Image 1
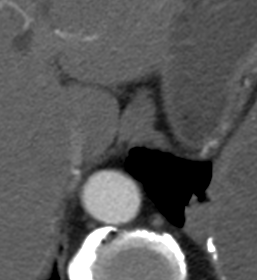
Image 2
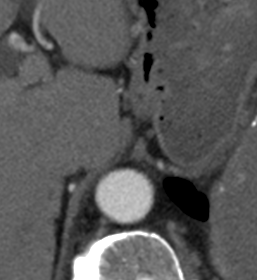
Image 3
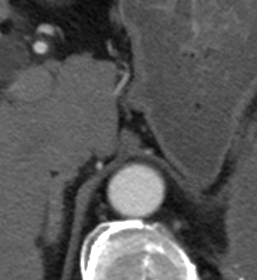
CT angiogram of the aorta, axial stack going downward.
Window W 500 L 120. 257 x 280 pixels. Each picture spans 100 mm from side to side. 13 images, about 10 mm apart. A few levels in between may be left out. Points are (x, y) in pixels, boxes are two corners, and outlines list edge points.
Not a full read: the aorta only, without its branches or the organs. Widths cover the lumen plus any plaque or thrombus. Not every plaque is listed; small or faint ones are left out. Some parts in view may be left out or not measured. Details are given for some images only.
Image 1. Aorta outline (100, 171) (120, 173) (137, 188) (139, 206) (130, 220) (105, 223) (85, 208) (83, 187) (92, 174): no aneurysm, dissection or stenosis, 23 x 20 mm.
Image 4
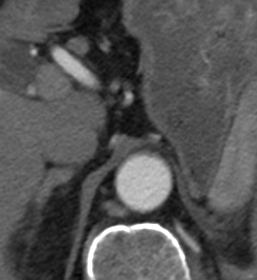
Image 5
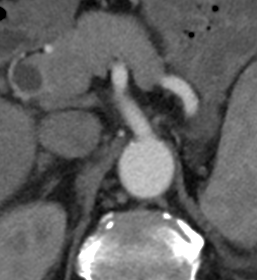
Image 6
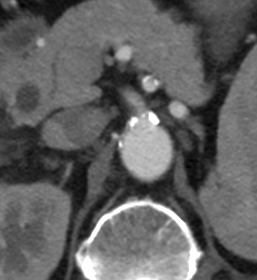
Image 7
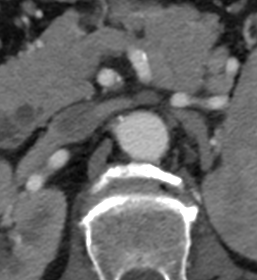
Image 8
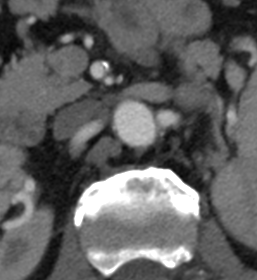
Image 5. Aorta outline (141, 124) (151, 128) (154, 137) (173, 157) (170, 182) (157, 196) (148, 198) (131, 194) (119, 175) (121, 154) (136, 139) (136, 128): not aneurysmal, dissected or narrowed, short axis about 21 mm (oblique cut).
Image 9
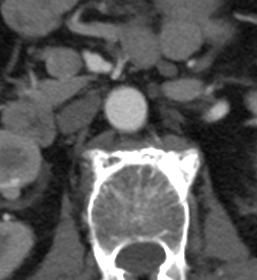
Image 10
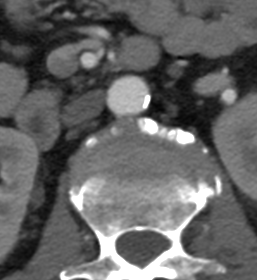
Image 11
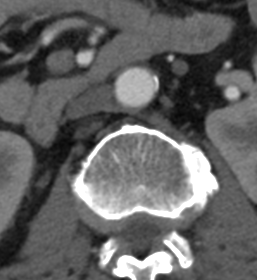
Image 11. Abdominal aorta outline (126, 68) (145, 69) (158, 80) (156, 96) (149, 103) (124, 106) (117, 99) (116, 80): no aneurysm, dissection or stenosis, about 16 mm across.
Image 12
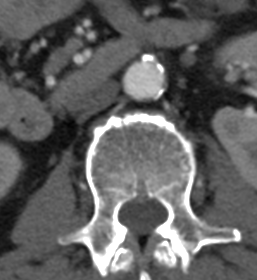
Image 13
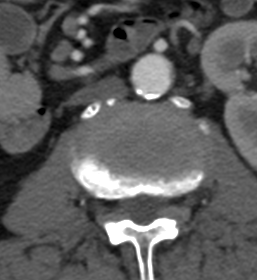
Image 13. Abdominal aorta outline (149, 54) (159, 54) (173, 68) (173, 79) (168, 89) (155, 98) (138, 94) (133, 82) (133, 66): single lumen, without aneurysm or stenosis, diameter about 17 mm. Wall calcification: (149, 96), along the posterior wall.
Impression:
No aneurysm, dissection or stenosis on these images. Atherosclerosis, with calcified plaque.